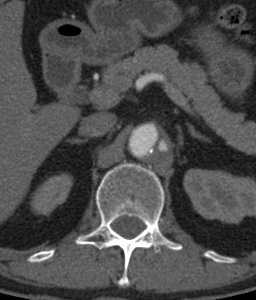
CT angiogram of the aorta, axial slice.
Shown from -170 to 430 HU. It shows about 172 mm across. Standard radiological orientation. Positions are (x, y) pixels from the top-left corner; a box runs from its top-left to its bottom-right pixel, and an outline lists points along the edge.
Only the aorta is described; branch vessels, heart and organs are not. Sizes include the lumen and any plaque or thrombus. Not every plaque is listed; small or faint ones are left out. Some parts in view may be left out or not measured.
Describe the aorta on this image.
[{"segment": "aorta", "location": "(130, 126)-(167, 160)", "finding": "dissection", "size": "about 25 mm across", "true lumen": "outline (140, 126) (155, 129) (157, 136) (153, 144) (148, 147) (146, 154) (138, 156) (130, 147) (130, 138) (132, 133), on the right anterior side, near 240 HU", "false lumen": "(162, 147), on the left side, near 210 HU", "non-calcified plaque or thrombus": "outline (157, 127) (165, 134) (167, 139) (166, 144) (162, 140) (159, 142) (158, 146) (161, 151) (165, 152) (154, 160) (143, 159) (142, 156) (154, 150) (153, 145) (158, 136), on the left posterior side"}]